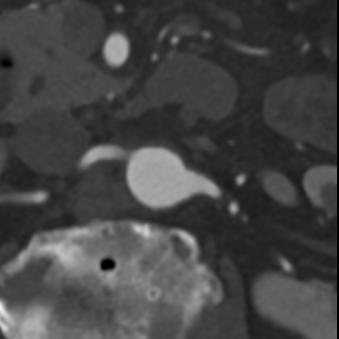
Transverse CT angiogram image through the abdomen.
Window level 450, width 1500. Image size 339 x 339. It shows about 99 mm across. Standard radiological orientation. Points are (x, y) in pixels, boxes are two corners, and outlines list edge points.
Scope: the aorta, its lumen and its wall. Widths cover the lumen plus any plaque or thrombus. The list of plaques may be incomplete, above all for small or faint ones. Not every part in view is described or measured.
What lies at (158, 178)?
Patent lumen of the abdominal aorta.
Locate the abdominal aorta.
(127, 148)-(197, 209).
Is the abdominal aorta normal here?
Not aneurysmal, dissected or narrowed.
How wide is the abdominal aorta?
Measuring 22 by 17 mm.
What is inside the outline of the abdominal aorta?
Patent lumen: about 640 HU.